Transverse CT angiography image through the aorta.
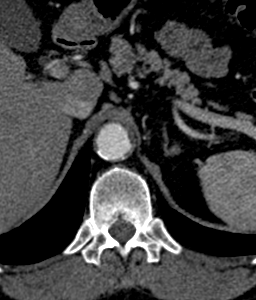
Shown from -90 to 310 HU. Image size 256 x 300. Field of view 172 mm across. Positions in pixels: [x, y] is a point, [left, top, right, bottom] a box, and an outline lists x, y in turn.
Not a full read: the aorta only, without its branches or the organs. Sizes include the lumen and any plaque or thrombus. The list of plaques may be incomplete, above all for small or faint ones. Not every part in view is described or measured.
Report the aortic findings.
Aorta [97, 124, 131, 159]: single lumen, without aneurysm or stenosis, measuring 26 by 23 mm. Calcified plaque: [105, 157], on the right posterior side.